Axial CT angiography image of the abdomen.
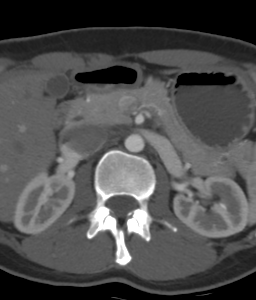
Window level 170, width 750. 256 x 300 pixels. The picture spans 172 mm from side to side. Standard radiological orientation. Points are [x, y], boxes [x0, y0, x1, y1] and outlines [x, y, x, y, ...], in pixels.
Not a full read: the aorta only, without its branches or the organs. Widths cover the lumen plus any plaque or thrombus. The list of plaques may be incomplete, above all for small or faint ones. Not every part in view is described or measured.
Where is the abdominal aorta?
[126, 136, 142, 150].
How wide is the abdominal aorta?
Measuring 12 by 10 mm.
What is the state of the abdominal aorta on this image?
Single lumen, without aneurysm or stenosis.
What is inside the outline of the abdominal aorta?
Lumen: about 300 HU.